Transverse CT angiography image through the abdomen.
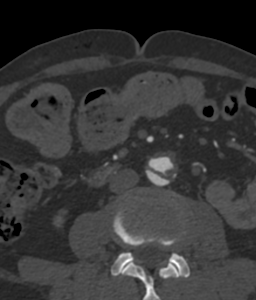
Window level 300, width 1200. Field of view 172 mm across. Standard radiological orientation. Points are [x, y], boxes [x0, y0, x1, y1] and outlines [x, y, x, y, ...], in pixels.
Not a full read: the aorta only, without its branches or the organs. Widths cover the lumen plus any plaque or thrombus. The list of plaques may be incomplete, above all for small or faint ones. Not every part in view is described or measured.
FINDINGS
Abdominal aorta outline [159, 152, 171, 154, 178, 163, 176, 175, 164, 185, 155, 184, 147, 176, 149, 158]: dissection, with two lumens, about 22 mm across. True lumen: outline [165, 156, 169, 158, 173, 167, 167, 169, 164, 173, 154, 170, 148, 164, 152, 158], on the anterior side. False lumen: outline [148, 171, 159, 178, 162, 177, 157, 173, 158, 172, 164, 175, 169, 174, 170, 180, 168, 183, 154, 183, 148, 178], on the posterior side, about 430 HU. Non-calcified plaque or thrombus: outline [159, 152, 167, 152, 176, 159, 178, 163, 177, 172, 175, 171, 172, 174, 165, 172, 172, 169, 174, 165, 168, 156, 153, 156], on the left anterior side, about 40 HU.
Impression:
Dissection of the abdominal aorta.